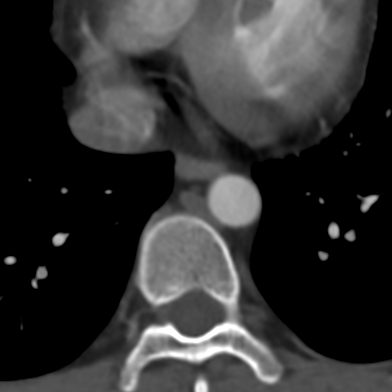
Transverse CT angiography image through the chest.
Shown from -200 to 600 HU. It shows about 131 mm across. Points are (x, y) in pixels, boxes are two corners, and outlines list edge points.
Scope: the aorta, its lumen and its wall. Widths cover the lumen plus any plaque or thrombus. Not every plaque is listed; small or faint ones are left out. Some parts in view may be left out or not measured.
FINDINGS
Descending aorta outline (220, 177) (240, 177) (256, 191) (258, 208) (248, 222) (228, 224) (211, 211) (209, 192): unremarkable, 18 x 16 mm.
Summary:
Normal aorta here.